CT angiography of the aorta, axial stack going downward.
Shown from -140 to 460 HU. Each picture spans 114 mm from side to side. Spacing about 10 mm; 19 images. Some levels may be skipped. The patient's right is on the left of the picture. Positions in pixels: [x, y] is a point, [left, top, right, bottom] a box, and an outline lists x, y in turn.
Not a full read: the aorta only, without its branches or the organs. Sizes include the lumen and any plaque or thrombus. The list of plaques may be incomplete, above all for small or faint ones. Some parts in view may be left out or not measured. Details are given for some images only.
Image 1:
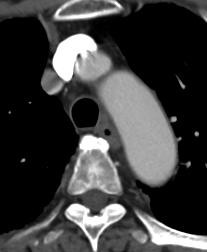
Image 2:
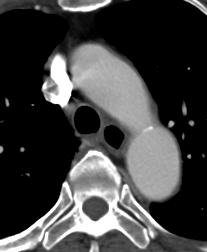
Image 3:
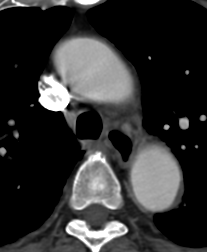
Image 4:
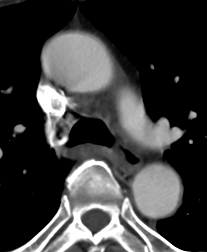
Image 4. Ascending aorta [42, 33, 112, 91]: no aneurysm, dissection or stenosis, short axis about 31 mm (oblique cut). Descending aorta [133, 165, 180, 216]: not aneurysmal, dissected or narrowed, 29 x 26 mm.
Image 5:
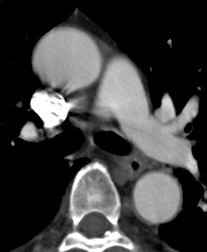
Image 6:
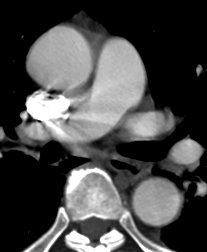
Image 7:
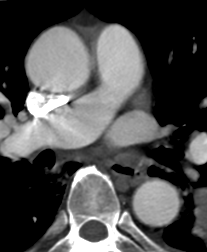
Image 6. Proximal ascending aorta [28, 27, 91, 90]: slightly wide (borderline), with no dissection or stenosis, diameter about 35 mm. Descending aorta [133, 179, 178, 224]: no aneurysm, dissection or stenosis, measuring 25 by 25 mm.
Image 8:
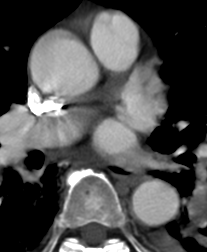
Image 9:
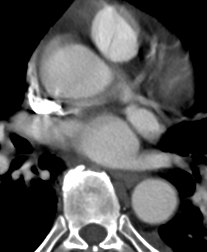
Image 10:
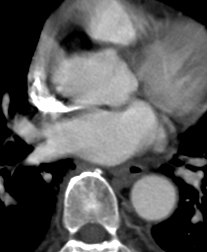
Image 10. Descending aorta [132, 177, 175, 218]: not aneurysmal, dissected or narrowed, about 24 mm across.
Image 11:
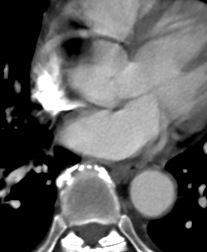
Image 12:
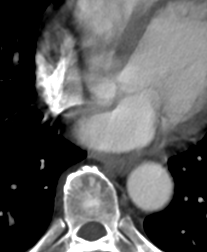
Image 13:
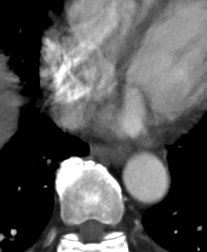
Image 12. Descending aorta [128, 162, 171, 209]: no aneurysm, dissection or stenosis, about 25 mm across.
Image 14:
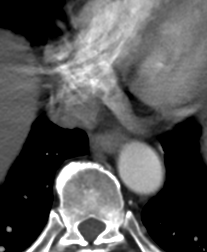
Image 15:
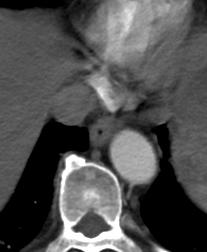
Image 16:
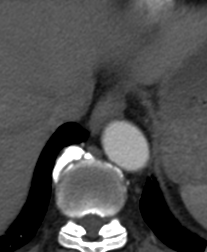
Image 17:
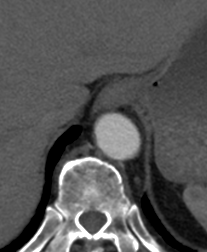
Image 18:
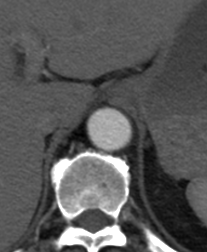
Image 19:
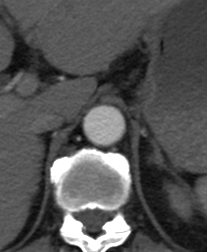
Image 19. Aorta [85, 107, 123, 143]: no aneurysm, dissection or stenosis, measuring 22 by 20 mm.
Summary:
Borderline calibre of the ascending aorta, seen from images 5 to 7. In the parts described, no dissection or stenosis on these images.